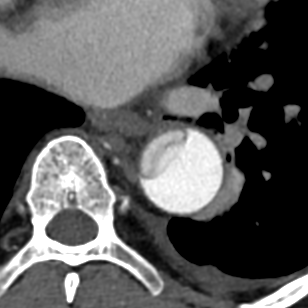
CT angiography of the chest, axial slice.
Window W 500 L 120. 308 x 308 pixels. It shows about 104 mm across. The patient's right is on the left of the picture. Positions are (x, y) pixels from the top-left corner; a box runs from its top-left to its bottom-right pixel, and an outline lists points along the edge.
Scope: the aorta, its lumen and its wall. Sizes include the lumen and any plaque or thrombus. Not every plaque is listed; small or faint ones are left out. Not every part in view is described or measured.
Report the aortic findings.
Descending thoracic aorta (141, 130)-(244, 217): dissection, with two lumens, measuring 36 by 28 mm. True lumen: outline (177, 131) (182, 132) (182, 136) (164, 147) (158, 159) (158, 175) (150, 189) (145, 190) (141, 179) (149, 176) (141, 172) (143, 153) (162, 134). False lumen: (189, 174), near 340 HU. Non-calcified wall material: (229, 189), on the left side.